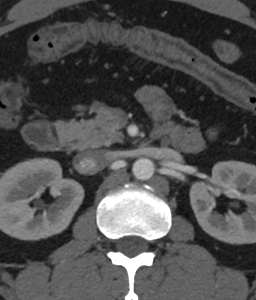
CT angiogram of the abdomen, axial slice.
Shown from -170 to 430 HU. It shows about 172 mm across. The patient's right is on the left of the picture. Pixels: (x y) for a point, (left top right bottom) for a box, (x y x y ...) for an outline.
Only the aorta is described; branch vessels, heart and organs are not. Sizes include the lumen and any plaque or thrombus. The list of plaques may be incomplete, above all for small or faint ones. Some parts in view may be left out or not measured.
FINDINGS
Abdominal aorta (134 159 152 178): normal, 14 x 13 mm.
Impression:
Normal aorta here.